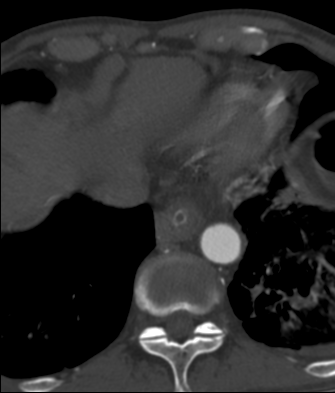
CT angiography of the aorta, axial slice.
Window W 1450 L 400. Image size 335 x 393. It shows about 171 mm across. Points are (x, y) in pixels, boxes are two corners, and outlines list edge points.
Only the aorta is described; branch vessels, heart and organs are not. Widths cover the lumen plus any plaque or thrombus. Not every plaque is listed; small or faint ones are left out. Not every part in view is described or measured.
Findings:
Aorta outline (215, 224) (227, 224) (239, 235) (240, 253) (231, 262) (212, 261) (204, 255) (200, 247) (202, 233): single lumen, without aneurysm or stenosis, diameter about 21 mm.
Summary:
No aneurysm, dissection or stenosis here.